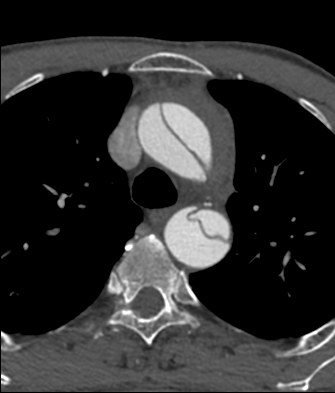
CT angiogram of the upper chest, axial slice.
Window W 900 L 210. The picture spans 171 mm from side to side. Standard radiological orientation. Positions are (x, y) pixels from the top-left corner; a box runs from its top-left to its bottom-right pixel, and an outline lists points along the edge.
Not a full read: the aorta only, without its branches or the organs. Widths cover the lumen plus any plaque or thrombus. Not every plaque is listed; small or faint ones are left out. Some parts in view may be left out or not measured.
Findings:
Aortic arch (138, 89)-(230, 268): dissection, cut lengthwise, about 42 mm wide. Patent lumen: outline (155, 103) (160, 105) (176, 103) (193, 113) (202, 122) (209, 139) (209, 161) (204, 164) (194, 151) (189, 148) (188, 151) (205, 173) (204, 180) (181, 176) (165, 167) (144, 149) (138, 133) (139, 119) (143, 111); outline (187, 207) (193, 208) (186, 215) (201, 230) (203, 236) (209, 240) (220, 238) (227, 242) (227, 250) (224, 255) (218, 261) (203, 268) (190, 266) (180, 261) (166, 245) (166, 224) (174, 214); outline (199, 210) (218, 212) (226, 219) (228, 224) (226, 240) (219, 235) (212, 236) (211, 232) (203, 234) (202, 226) (196, 226) (191, 219) (191, 215). Non-calcified plaque or thrombus: outline (169, 89) (208, 94) (222, 109) (230, 129) (226, 175) (222, 185) (204, 197) (184, 193) (172, 174) (203, 182) (207, 178) (199, 164) (207, 170) (211, 165) (207, 127) (177, 102) (155, 102) (140, 110) (151, 94).
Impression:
Dissection of the aortic arch.